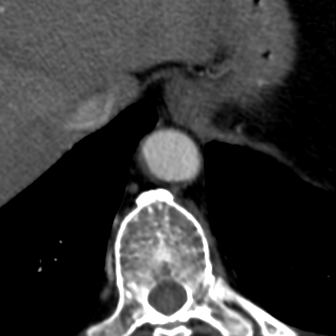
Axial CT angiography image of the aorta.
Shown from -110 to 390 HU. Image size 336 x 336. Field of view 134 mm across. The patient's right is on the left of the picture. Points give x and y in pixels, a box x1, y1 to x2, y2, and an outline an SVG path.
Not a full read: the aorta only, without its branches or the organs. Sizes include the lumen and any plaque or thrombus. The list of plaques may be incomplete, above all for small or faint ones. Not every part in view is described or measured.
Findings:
Aorta outline M156 132H179L194 144L199 156V169L192 179L185 183H172L153 178L144 171L139 162V147L146 137Z: single lumen, without aneurysm or stenosis, 25 x 21 mm. Non-calcified plaque or thrombus: (x=144, y=165), on the right side.
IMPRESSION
No aneurysm, dissection or stenosis here. Non-calcified plaque or thrombus.